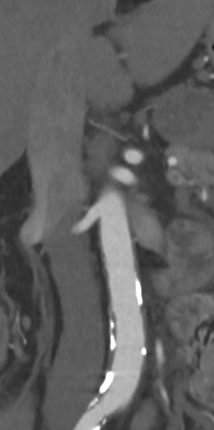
CT angiography of the abdomen, coronal view.
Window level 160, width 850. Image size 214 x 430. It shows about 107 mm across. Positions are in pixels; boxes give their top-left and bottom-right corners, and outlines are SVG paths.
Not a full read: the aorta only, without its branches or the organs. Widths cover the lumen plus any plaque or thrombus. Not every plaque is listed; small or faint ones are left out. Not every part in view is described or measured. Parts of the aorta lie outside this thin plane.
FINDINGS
Abdominal aorta x1=98 y1=192 x2=147 y2=398: single lumen, without aneurysm or stenosis, up to about 18 mm wide on this picture. Calcified plaque: (x=103, y=388); (x=113, y=344); (x=138, y=287); (x=143, y=351).
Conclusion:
No aneurysm, dissection or stenosis here. Atherosclerosis, with calcified plaque.